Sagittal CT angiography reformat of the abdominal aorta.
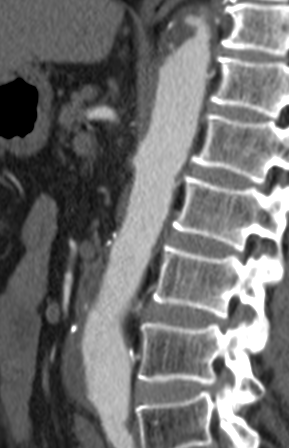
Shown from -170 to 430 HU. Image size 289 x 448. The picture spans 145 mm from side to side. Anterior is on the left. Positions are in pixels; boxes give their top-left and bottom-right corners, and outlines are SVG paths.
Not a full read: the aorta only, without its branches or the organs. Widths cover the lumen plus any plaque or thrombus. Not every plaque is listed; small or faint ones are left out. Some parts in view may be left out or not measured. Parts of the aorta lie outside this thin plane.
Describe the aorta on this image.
Aorta from the descending thoracic part to the abdominal part: outline M193 6L208 7L219 21L207 40L197 135L174 177L173 208L162 222L168 227L143 270L106 273L110 239L129 212L134 157L153 122L165 61L163 30L170 17L184 13L178 9Z
- finding: single lumen, without aneurysm or stenosis
- size: cut off-center by this plane
- non-calcified plaque or thrombus: (x=162, y=233); (x=180, y=31)
Abdominal aorta: x1=62 y1=271 x2=142 y2=415
- finding: aneurysm
- size: greatest width here about 34 mm
- contrast-filled lumen: outline M124 271L141 272L135 290L119 315L122 335L129 347L131 364L128 411L126 415H101L94 401L89 398L90 388L82 340L87 316L99 299L105 275L122 274Z
- non-calcified plaque or thrombus: (x=74, y=370), near 30 HU
- wall calcification: (x=131, y=353)